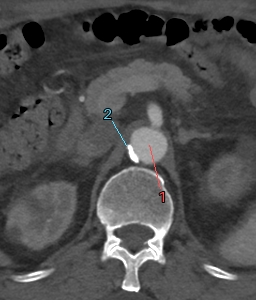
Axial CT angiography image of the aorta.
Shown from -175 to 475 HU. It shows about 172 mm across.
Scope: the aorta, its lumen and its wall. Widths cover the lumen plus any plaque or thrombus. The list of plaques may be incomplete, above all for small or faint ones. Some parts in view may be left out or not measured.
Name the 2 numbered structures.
1. Lumen of the aorta.
2. Calcified plaque in the aorta.
No aneurysm, dissection or stenosis here. Atherosclerosis, with calcified and non-calcified wall material.